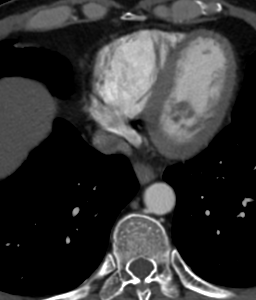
Transverse CT angiogram image through the chest.
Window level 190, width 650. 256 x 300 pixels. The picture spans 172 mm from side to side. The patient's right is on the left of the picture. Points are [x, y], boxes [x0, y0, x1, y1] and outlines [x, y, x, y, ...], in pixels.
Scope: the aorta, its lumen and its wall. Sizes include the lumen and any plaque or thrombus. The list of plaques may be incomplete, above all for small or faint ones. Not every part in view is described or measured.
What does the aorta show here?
Descending thoracic aorta: [145, 184, 173, 213]
- finding: unremarkable
- size: 20 x 19 mm